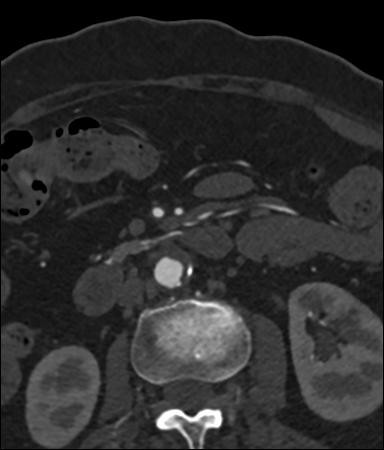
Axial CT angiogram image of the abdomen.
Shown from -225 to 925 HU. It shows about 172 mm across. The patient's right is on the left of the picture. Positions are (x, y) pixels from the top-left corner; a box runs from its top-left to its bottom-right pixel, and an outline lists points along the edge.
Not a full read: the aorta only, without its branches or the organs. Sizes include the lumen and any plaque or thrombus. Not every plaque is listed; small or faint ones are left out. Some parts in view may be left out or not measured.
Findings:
Abdominal aorta (155, 252)-(192, 287): single lumen, without aneurysm or stenosis, measuring 17 by 15 mm. Patent lumen: outline (163, 257) (173, 258) (182, 264) (182, 275) (176, 282) (176, 287) (167, 287) (155, 280) (156, 263). Non-calcified wall material: outline (170, 252) (182, 254) (186, 258) (186, 264) (170, 257), along the left anterior wall, near 40 HU. Calcified plaque: (189, 271), along the left wall.
Conclusion:
No aneurysm, dissection or stenosis here. Atherosclerosis, with calcified plaque and non-calcified plaque or thrombus.